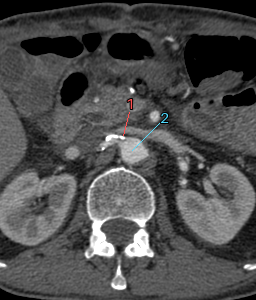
Transverse CT angiography image through the abdomen.
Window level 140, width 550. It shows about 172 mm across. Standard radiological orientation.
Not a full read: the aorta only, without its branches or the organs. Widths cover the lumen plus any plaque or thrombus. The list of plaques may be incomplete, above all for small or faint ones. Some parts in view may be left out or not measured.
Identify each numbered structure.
1. Wall calcification in the abdominal aorta.
2. Contrast-filled lumen of the abdominal aorta.
No aneurysm, dissection or stenosis here. Calcified plaque.